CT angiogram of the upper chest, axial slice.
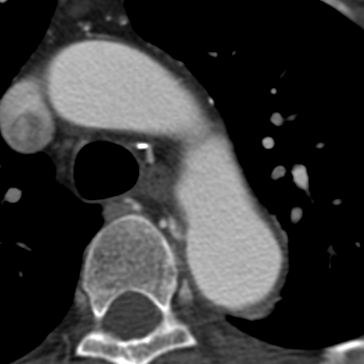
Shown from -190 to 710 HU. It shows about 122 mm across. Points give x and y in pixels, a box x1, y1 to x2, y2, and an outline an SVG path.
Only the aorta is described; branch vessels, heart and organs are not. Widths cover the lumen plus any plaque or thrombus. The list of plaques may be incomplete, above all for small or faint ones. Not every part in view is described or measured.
Findings:
Aortic arch outline M85 41L118 43L156 63L192 99L203 132L227 148L251 208L281 254L277 277L262 298L242 308L216 304L191 273L189 223L177 197L191 148L186 136L76 124L51 103L47 79L53 59Z: partly aneurysmal, seen along its length, about 30 mm in width.
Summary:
Aneurysm in part of the aortic arch.